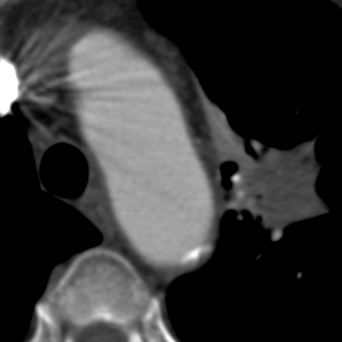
Transverse CT angiography image through the upper chest.
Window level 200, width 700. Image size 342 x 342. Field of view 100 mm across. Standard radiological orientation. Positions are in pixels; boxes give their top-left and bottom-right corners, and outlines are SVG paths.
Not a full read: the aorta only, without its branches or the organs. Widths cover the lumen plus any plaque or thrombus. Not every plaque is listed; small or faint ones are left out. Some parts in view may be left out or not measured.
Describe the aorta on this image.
Aortic arch x1=72 y1=35 x2=211 y2=266: not aneurysmal, dissected or narrowed, seen along its length, about 27 mm in width. Lumen: near 290 HU. Calcified plaque: (x=194, y=254).